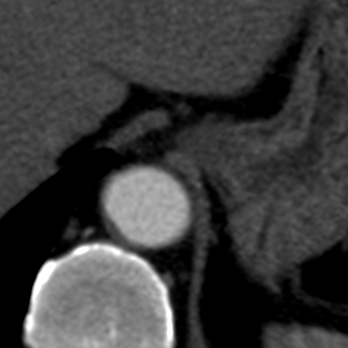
Axial CT angiogram image of the aorta.
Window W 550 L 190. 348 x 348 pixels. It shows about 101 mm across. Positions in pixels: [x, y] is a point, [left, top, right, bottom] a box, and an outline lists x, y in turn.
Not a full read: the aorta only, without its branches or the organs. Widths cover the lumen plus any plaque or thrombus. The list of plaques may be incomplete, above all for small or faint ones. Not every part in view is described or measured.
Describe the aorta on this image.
Aorta [103, 169, 185, 242]: single lumen, without aneurysm or stenosis, measuring 24 by 22 mm.